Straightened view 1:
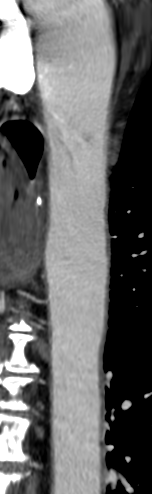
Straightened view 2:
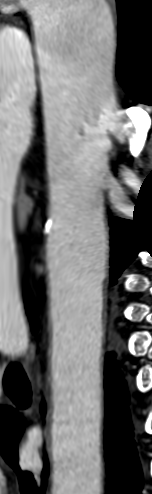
Straightened (curved planar) CT angiography reformats of the aorta in two planes at right angles.
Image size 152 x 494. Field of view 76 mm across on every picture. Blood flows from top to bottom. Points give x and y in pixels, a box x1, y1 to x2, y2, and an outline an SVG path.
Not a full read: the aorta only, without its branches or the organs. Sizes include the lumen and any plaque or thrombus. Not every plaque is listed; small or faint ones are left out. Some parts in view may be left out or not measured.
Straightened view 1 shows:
Aorta from the ascending part to the descending thoracic part x1=28 y1=0 x2=114 y2=493: borderline calibre in the ascending part; not dissected or narrowed, up to about 39 mm wide on this picture.
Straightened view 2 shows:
Aorta from the ascending part to the descending thoracic part outline M23 0H103L113 24L111 82L117 107L125 114L109 140L110 185L101 195L108 284L101 292L105 321L99 357L100 493H51L54 406L46 262L50 181L35 34Z: mildly dilated in the ascending part, greatest width here about 40 mm. Non-calcified plaque or thrombus: (x=105, y=283). Wall calcification: (x=48, y=224).
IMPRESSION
Borderline calibre of the ascending aorta. Mild dilatation of the ascending aorta. Atherosclerosis, with calcified plaque and non-calcified plaque or thrombus.